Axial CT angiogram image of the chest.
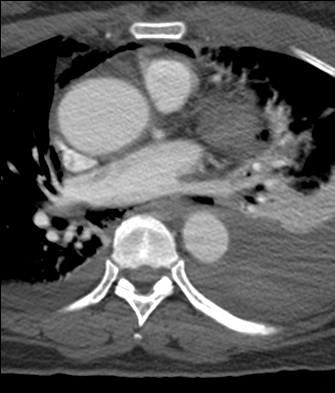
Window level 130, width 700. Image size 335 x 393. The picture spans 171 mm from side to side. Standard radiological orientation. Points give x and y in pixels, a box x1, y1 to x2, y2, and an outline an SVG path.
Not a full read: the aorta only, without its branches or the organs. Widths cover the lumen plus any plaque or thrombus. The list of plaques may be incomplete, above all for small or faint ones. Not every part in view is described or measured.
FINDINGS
Ascending aorta outline M89 79H116L129 83L144 98L148 106L147 125L143 130L129 143L105 154L82 152L68 142L59 127L60 102L74 86Z: slightly wide (borderline), with no dissection or stenosis, short axis about 39 mm (oblique cut).
Descending thoracic aorta outline M198 211H209L222 223L227 232V248L216 260L203 261L185 247L183 228L186 218Z: no aneurysm, dissection or stenosis, 27 x 22 mm.
Summary:
Borderline calibre of the ascending aorta.